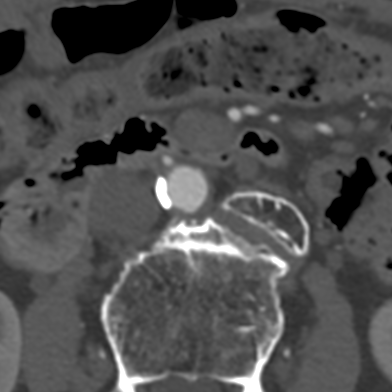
CT angiography of the abdomen, axial slice.
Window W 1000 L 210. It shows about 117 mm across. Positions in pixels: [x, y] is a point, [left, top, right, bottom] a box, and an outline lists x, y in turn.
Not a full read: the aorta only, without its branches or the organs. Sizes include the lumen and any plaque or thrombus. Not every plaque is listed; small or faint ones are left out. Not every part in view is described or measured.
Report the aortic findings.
Abdominal aorta: outline [176, 169, 190, 169, 204, 181, 204, 194, 197, 206, 163, 206, 158, 201, 158, 185]
- finding: not aneurysmal, dissected or narrowed
- size: short axis about 11 mm (oblique cut)
- contrast-filled lumen: [187, 188]
- calcified plaque: [160, 191], on the right side